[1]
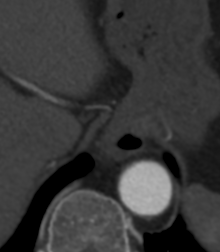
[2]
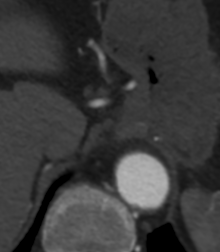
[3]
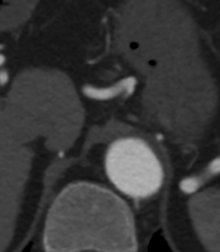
Consecutive axial CT angiography images running from head to feet.
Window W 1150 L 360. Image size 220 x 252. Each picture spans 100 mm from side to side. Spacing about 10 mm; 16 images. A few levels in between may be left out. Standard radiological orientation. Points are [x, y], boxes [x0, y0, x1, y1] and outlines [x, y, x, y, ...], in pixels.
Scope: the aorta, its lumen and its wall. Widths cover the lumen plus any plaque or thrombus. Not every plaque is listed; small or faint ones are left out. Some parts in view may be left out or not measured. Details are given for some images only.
Image 2. Aorta [116, 152, 168, 207]: not aneurysmal, dissected or narrowed, measuring 27 by 24 mm.
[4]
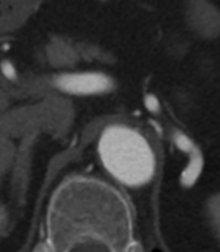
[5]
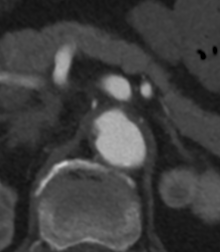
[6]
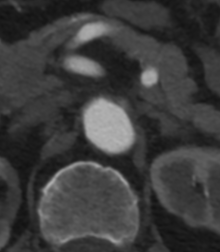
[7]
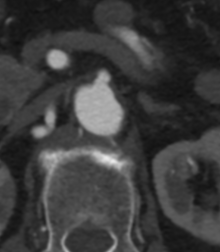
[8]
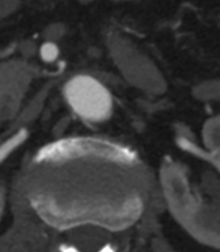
Image 6. Abdominal aorta [83, 98, 135, 153]: no aneurysm, dissection or stenosis, short axis about 21 mm (oblique cut).
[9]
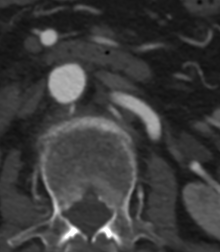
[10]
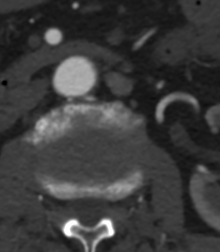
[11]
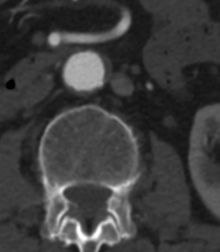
Image 11. Abdominal aorta [63, 51, 111, 96]: not aneurysmal, dissected or narrowed, 23 x 20 mm. Patent lumen: [82, 70]. Non-calcified plaque or thrombus: [108, 66], along the left wall.
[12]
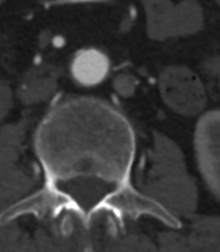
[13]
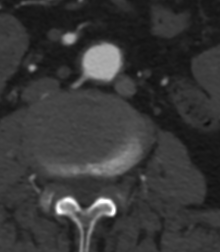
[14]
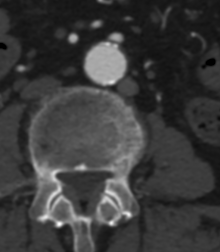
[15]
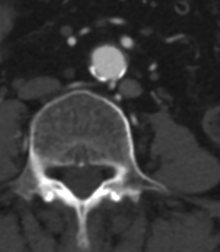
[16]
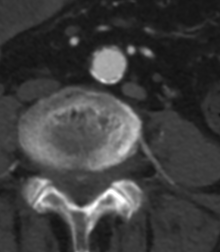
Image 13. Abdominal aorta [83, 41, 123, 79]: no aneurysm, dissection or stenosis, 19 x 17 mm.
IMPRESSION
No aneurysm, dissection or stenosis on these images. Calcified and non-calcified wall material.